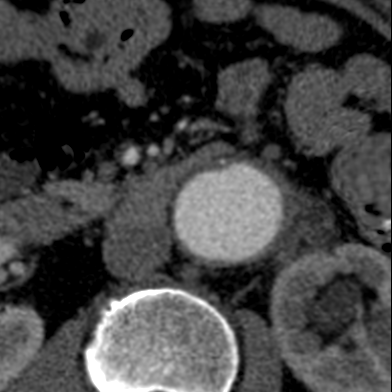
CT angiography of the abdomen, axial slice.
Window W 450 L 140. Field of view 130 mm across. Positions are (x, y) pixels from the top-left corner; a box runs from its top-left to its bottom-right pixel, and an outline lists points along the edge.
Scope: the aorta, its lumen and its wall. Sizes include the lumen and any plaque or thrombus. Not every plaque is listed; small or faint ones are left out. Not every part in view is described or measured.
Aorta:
Abdominal aorta outline (231, 158) (251, 158) (271, 168) (288, 187) (294, 203) (294, 220) (284, 242) (272, 254) (250, 265) (231, 265) (223, 259) (196, 254) (175, 229) (175, 202) (183, 188) (215, 164): aneurysm, short axis about 35 mm (oblique cut). Patent lumen: about 210 HU. Non-calcified plaque or thrombus: outline (246, 158) (271, 168) (288, 187) (294, 203) (294, 220) (284, 242) (272, 254) (250, 265) (242, 265) (241, 260) (271, 241) (283, 217) (283, 206) (281, 193) (273, 181) (245, 163), along the left wall.
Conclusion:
Aneurysm of the abdominal aorta. Non-calcified plaque or thrombus.